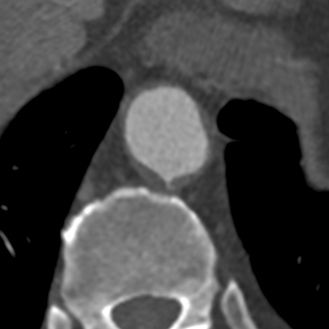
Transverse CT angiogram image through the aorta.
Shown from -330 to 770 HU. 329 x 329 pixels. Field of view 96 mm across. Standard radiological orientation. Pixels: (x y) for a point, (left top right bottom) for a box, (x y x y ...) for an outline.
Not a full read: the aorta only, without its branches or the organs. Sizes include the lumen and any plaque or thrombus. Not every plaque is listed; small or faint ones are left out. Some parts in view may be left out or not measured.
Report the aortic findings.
Aorta outline (157 87 178 87 195 101 208 140 206 161 173 185 152 182 138 168 124 138 124 120 131 101 141 91): no aneurysm, dissection or stenosis, 29 x 24 mm. Non-calcified wall material: (153 177), on the posterior side, near 20 HU.